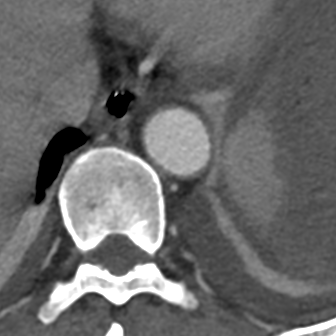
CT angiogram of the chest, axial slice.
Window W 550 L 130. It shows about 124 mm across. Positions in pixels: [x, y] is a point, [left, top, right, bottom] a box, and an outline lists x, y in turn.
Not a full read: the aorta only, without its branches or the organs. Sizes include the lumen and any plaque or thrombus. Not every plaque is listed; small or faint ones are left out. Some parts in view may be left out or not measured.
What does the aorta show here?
Descending thoracic aorta [145, 110, 209, 175]: single lumen, without aneurysm or stenosis, measuring 26 by 22 mm.